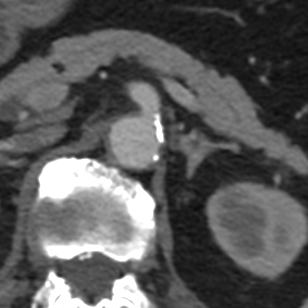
Transverse CT angiography image through the aorta.
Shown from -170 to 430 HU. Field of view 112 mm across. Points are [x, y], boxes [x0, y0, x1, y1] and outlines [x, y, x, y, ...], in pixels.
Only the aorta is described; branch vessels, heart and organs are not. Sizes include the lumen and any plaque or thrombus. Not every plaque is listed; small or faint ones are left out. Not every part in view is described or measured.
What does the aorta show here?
Aorta [108, 111, 164, 169]: single lumen, without aneurysm or stenosis, measuring 23 by 20 mm. Lumen: outline [143, 111, 158, 115, 153, 120, 158, 145, 151, 158, 134, 167, 112, 152, 109, 135, 118, 120, 139, 117], about 200 HU. Calcified plaque: [155, 157], along the left posterior wall; [159, 134], along the left wall.